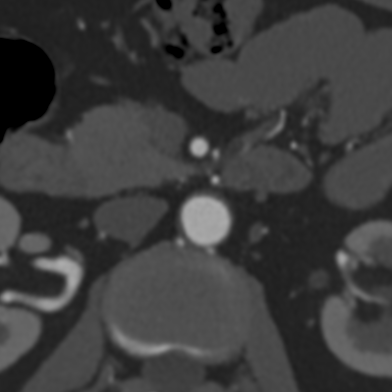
CT angiogram of the abdomen, axial slice.
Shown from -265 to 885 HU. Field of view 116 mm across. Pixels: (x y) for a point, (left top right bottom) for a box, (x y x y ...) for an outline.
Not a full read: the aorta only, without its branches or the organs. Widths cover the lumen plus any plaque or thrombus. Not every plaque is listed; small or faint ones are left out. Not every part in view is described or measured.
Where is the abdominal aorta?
Outline (198 188 219 193 230 214 228 232 211 249 197 246 181 225 181 205).
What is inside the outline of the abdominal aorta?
Lumen: near 470 HU.
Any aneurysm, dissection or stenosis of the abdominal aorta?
Single lumen, without aneurysm or stenosis.
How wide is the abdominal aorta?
18 x 15 mm.